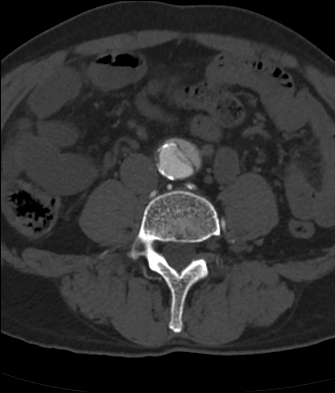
Axial CT angiography image of the abdomen.
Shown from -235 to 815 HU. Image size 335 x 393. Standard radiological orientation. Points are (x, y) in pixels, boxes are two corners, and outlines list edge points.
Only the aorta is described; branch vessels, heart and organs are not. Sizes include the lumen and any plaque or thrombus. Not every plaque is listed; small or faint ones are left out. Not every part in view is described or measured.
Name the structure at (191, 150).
False lumen of the abdominal aorta.
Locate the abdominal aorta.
Outline (169, 139) (187, 141) (198, 151) (199, 166) (191, 175) (181, 178) (167, 178) (159, 172) (156, 165) (159, 161) (157, 147).
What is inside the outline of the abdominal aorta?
True lumen: outline (171, 145) (175, 145) (185, 157) (189, 156) (192, 159) (193, 163) (190, 165) (193, 172) (191, 175) (181, 178) (175, 178) (171, 175) (165, 176) (164, 169) (157, 168) (156, 164) (159, 162) (160, 151) (164, 148) (168, 149). False lumen: outline (169, 139) (181, 139) (191, 144) (198, 151) (199, 166) (197, 167) (194, 164) (190, 155) (177, 143) (166, 142), along the left anterior wall, near 260 HU. Calcified plaque: (162, 172), on the right posterior side; (164, 146), on the right anterior side; (170, 177), along the posterior wall.
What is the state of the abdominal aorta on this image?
Dissection.